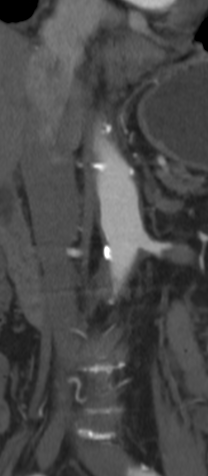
Coronal CT angiography reformat of the abdominal aorta.
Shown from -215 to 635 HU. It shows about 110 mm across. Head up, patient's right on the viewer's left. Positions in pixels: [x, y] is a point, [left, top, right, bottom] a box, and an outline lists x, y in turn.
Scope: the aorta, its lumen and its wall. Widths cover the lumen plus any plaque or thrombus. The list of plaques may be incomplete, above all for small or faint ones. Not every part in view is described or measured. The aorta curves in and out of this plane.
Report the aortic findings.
Abdominal aorta outline [100, 141, 132, 168, 129, 178, 143, 212, 143, 245, 137, 249, 148, 250, 115, 293, 115, 303, 100, 300, 103, 293, 93, 277, 106, 240, 96, 216, 101, 201, 91, 166, 101, 156]: not aneurysmal, dissected or narrowed, cut off-center by this plane. Patent lumen: [120, 213]. Non-calcified plaque or thrombus: outline [138, 250, 142, 251, 143, 258, 137, 268, 133, 269, 132, 275, 121, 287, 121, 291, 115, 293, 118, 300, 115, 303, 103, 303, 100, 300, 103, 293, 99, 291, 99, 286, 93, 277, 100, 271, 99, 261, 102, 258, 109, 260, 113, 277, 121, 280], about 60 HU. Calcified plaque: [99, 166]; [106, 250].